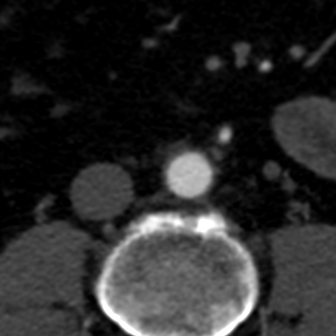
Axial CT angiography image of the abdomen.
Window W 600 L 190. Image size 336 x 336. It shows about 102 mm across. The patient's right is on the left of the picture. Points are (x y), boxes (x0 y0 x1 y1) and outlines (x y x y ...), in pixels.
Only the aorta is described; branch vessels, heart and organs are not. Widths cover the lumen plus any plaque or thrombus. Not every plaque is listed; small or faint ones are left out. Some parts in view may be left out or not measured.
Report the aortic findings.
Abdominal aorta: (160 143 215 197)
- finding: not aneurysmal, dissected or narrowed
- size: measuring 18 by 17 mm
- lumen: outline (186 152 201 154 212 170 206 190 192 197 179 195 167 183 169 164)
- non-calcified wall material: outline (177 143 203 145 214 160 209 163 201 153 185 151 168 164 166 181 162 183 160 160), on the right anterior side